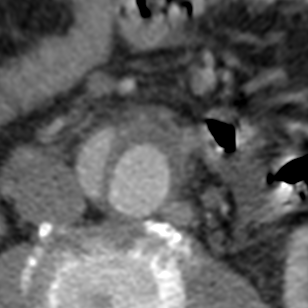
CT angiogram of the abdomen, axial slice.
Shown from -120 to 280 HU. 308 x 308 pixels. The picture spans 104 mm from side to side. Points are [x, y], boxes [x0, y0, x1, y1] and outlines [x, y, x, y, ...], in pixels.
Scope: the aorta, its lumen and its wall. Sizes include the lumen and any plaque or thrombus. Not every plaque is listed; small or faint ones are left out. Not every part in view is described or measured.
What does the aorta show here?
Abdominal aorta [78, 126, 178, 216]: dissection, with two lumens, diameter about 32 mm. True lumen: outline [104, 130, 111, 130, 113, 136, 107, 154, 101, 156, 105, 162, 102, 177, 97, 182, 99, 195, 90, 196, 78, 180, 80, 154, 82, 148], on the right side. False lumen: [142, 179], on the left posterior side, about 140 HU.